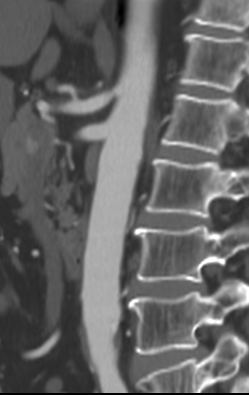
Sagittal CT angiography reformat of the abdominal aorta.
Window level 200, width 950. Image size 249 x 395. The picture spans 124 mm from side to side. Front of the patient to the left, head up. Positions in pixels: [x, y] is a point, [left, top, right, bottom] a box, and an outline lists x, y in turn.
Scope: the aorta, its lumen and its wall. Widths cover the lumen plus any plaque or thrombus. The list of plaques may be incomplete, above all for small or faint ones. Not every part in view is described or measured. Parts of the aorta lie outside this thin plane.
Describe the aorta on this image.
[{"segment": "aorta from the descending thoracic part to the abdominal part", "location": "outline [130, 0, 158, 0, 160, 4, 153, 19, 154, 78, 142, 158, 119, 265, 120, 319, 115, 333, 120, 378, 102, 391, 83, 349, 83, 259, 97, 163, 126, 58]", "finding": "single lumen, without aneurysm or stenosis", "size": "only partly in this plane", "non-calcified plaque or thrombus": "[86, 349]; [155, 5]"}]